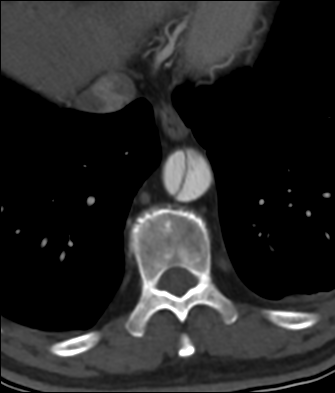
CT angiogram of the aorta, axial slice.
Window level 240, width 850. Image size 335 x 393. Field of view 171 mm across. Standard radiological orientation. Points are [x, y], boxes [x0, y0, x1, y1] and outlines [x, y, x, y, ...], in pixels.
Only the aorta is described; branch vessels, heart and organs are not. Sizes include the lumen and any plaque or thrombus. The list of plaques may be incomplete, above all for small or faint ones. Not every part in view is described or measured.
FINDINGS
Aorta outline [186, 149, 191, 149, 203, 157, 209, 166, 211, 181, 207, 189, 198, 197, 190, 201, 178, 201, 165, 188, 162, 172, 166, 160, 172, 153]: dissected, with a true and a false lumen, about 26 mm across. True lumen: outline [187, 149, 191, 149, 195, 153, 174, 196, 165, 188, 162, 172, 166, 160, 172, 153, 175, 151, 184, 151, 185, 153], along the right anterior wall. False lumen: outline [197, 152, 209, 166, 210, 185, 198, 197, 190, 201, 178, 201, 177, 191], along the left posterior wall, about 410 HU.
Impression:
Dissection of the aorta.